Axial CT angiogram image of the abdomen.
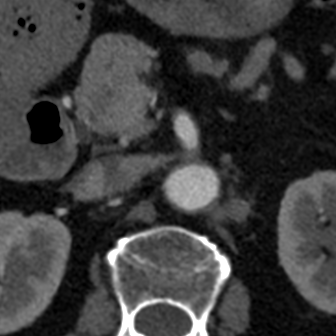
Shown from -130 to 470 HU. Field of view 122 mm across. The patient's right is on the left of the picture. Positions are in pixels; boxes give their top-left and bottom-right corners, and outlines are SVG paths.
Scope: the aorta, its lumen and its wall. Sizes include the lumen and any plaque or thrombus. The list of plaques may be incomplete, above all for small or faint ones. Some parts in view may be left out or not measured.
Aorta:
Abdominal aorta outline M185 166H205L215 174L217 194L205 206L185 209L168 198V177Z: single lumen, without aneurysm or stenosis, 19 x 16 mm. Patent lumen: near 260 HU.
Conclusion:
No aneurysm, dissection or stenosis here.